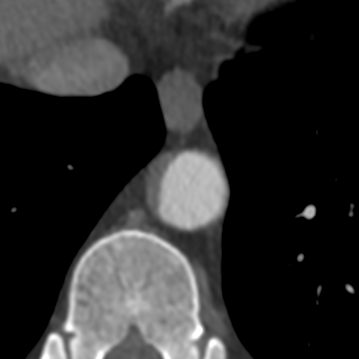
CT angiography of the chest, axial slice.
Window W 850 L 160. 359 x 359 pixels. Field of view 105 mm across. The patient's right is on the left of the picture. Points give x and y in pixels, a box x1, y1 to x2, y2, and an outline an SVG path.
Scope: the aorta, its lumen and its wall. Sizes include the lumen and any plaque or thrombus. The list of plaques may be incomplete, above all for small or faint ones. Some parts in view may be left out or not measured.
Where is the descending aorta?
Outline M171 150L203 154L220 171L222 204L203 225L173 227L147 201V171Z.
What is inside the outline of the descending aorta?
Contrast-filled lumen: (x=192, y=191), near 340 HU. Non-calcified wall material: outline M171 150H179L180 154L167 166L160 183V204L154 212L145 194V176L150 166Z, on the right side.
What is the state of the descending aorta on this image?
Not aneurysmal, dissected or narrowed.
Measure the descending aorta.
24 x 23 mm.